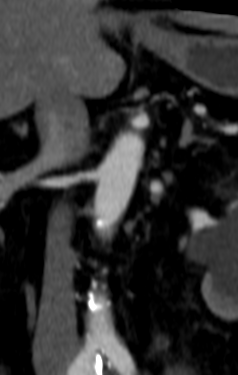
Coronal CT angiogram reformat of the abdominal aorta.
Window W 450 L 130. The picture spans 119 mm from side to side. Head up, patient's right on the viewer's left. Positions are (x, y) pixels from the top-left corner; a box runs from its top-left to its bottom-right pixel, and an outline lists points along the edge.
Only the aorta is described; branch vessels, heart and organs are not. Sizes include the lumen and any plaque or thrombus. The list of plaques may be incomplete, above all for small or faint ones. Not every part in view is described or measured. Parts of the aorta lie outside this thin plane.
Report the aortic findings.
Abdominal aorta: outline (124, 135) (135, 135) (140, 140) (138, 167) (125, 206) (121, 209) (123, 214) (118, 218) (114, 230) (97, 232) (94, 226) (94, 216) (91, 214) (96, 210) (96, 195) (100, 183) (96, 174) (114, 150) (116, 142)
- finding: not aneurysmal, dissected or narrowed
- size: up to about 17 mm wide on this picture
- non-calcified plaque or thrombus: (112, 227)
- calcified plaque: (99, 223)
Abdominal aorta: outline (95, 290) (101, 290) (101, 295) (110, 302) (109, 307) (114, 316) (113, 326) (117, 330) (118, 338) (122, 340) (120, 342) (125, 344) (122, 348) (129, 356) (76, 356) (87, 340) (84, 316) (88, 310) (90, 292)
- finding: single lumen, without aneurysm or stenosis
- size: cut off-center by this plane
- patent lumen: outline (99, 298) (107, 304) (103, 318) (115, 340) (126, 351) (125, 356) (102, 355) (100, 348) (95, 350) (94, 356) (80, 355) (88, 343) (87, 337) (92, 335) (91, 313) (98, 308) (96, 301)
- non-calcified plaque or thrombus: outline (88, 310) (91, 315) (90, 335) (87, 334) (84, 324) (86, 318) (84, 316); (99, 293); outline (108, 309) (113, 312) (113, 326) (117, 330) (119, 342) (104, 318)
- calcified plaque: (91, 304); (98, 356)